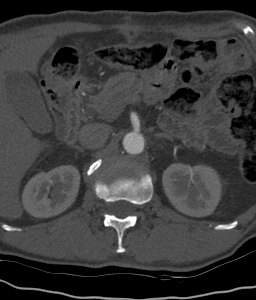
Transverse CT angiography image through the abdomen.
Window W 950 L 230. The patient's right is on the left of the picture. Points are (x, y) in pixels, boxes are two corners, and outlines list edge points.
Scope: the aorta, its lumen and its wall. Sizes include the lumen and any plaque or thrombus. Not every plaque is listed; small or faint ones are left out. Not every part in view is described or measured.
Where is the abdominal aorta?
(123, 132)-(143, 153).
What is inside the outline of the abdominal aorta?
Patent lumen: near 330 HU.
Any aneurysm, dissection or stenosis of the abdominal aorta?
Single lumen, without aneurysm or stenosis.